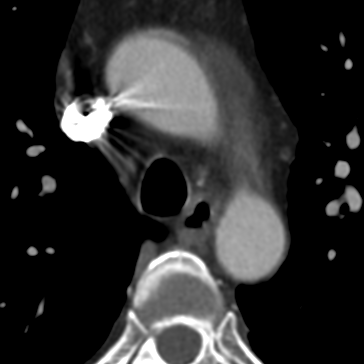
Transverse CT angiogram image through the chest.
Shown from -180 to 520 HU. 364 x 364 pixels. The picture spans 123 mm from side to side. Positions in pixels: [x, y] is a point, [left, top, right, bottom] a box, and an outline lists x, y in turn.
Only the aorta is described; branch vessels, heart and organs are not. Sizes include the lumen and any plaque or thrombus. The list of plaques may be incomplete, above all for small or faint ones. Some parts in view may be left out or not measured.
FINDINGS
Ascending aorta [106, 41, 212, 129]: normal, short axis about 26 mm (oblique cut). Lumen: about 260 HU.
Descending thoracic aorta [217, 198, 282, 276]: normal, about 22 mm wide, cut at a slant.
IMPRESSION
Normal aorta here.